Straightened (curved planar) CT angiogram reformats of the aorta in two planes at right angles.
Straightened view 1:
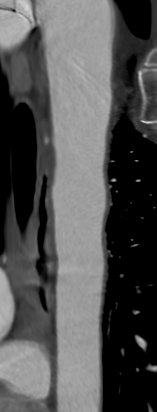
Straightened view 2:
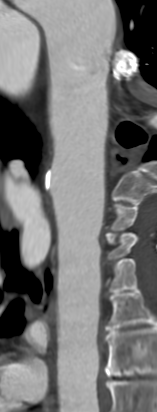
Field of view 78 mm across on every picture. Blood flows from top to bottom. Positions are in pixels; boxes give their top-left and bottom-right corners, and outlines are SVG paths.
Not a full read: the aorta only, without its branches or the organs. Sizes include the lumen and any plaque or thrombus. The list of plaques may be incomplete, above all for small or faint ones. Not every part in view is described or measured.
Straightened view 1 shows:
Aorta from the ascending part to the descending thoracic part x1=35 y1=0 x2=111 y2=411: single lumen, without dissection or stenosis; this cut does not show the true width, up to about 33 mm wide on this picture.
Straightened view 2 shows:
Aorta from the ascending part to the descending thoracic part outline M38 0H110L114 12L115 28L107 56L105 82L107 126L102 154L103 208L97 236L101 239L95 334L98 411L60 409L59 227L45 176L55 157L51 124L52 74L45 29L25 11Z: no dissection or stenosis seen; the true width is hard to judge on this cut, greatest width here about 33 mm. Calcified plaque: (x=47, y=181).
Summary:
No dissection or stenosis here. Atherosclerosis, with aortic wall calcification.